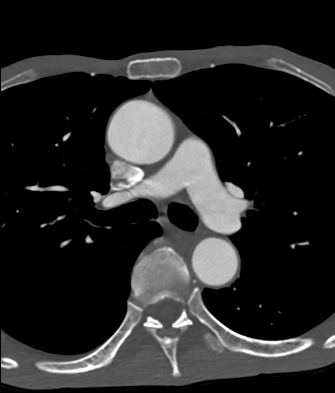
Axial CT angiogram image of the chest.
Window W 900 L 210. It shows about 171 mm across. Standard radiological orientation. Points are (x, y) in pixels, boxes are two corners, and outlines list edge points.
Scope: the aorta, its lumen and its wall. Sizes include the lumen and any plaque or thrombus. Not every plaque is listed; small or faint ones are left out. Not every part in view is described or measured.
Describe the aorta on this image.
[{"segment": "ascending aorta", "location": "outline (131, 101) (152, 103) (162, 109) (171, 121) (173, 130) (171, 147) (160, 159) (151, 163) (135, 163) (122, 158) (111, 148) (107, 140) (107, 132) (113, 116) (123, 105)", "finding": "not aneurysmal, dissected or narrowed", "size": "about 33 mm across", "lumen": "near 440 HU"},
{"segment": "descending thoracic aorta", "location": "outline (206, 238) (219, 238) (226, 241) (236, 255) (235, 273) (228, 281) (219, 285) (203, 282) (193, 268) (195, 248)", "finding": "not aneurysmal, dissected or narrowed", "size": "diameter about 24 mm"}]